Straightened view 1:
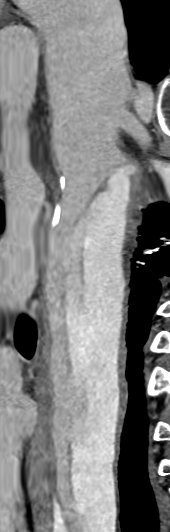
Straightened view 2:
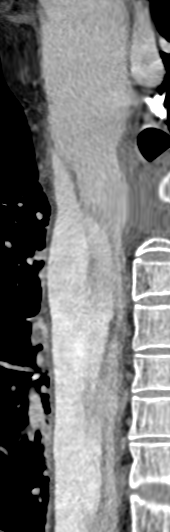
CT angiogram: the aorta straightened along its center line, two perpendicular views.
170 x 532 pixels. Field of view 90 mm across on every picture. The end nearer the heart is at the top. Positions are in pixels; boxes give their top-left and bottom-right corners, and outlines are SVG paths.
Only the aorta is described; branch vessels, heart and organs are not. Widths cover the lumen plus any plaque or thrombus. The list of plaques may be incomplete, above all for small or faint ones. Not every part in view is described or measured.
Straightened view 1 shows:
[{"segment": "aorta from the ascending part to the arch", "location": "x1=21 y1=0 x2=128 y2=135", "finding": "mildly dilated", "size": "greatest width here about 41 mm"},
{"segment": "aorta from the arch to the descending thoracic part", "location": "x1=45 y1=134 x2=129 y2=531", "finding": "dissection, with two lumens", "size": "up to about 41 mm wide on this picture", "true lumen": "(x=85, y=163)", "false lumen": "outline M55 507L61 509L60 515L66 526L65 531H54L53 513Z; (x=94, y=339); (x=117, y=159)"}]
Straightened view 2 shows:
[{"segment": "aorta from the ascending part to the arch", "location": "x1=41 y1=0 x2=130 y2=137", "finding": "mildly dilated", "size": "up to about 44 mm wide on this picture"},
{"segment": "aorta from the arch to the descending thoracic part", "location": "x1=47 y1=134 x2=127 y2=531", "finding": "dissection, with two lumens", "size": "up to about 39 mm wide on this picture", "true lumen": "(x=97, y=171); (x=101, y=401)", "false lumen": "(x=79, y=329), about 210 HU"}]
Conclusion:
Mild dilatation of the ascending aorta and aortic arch. Dissection of the aortic arch and descending thoracic aorta. The ascending aorta is spared: Stanford type B.